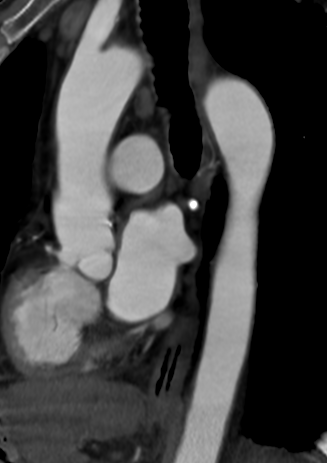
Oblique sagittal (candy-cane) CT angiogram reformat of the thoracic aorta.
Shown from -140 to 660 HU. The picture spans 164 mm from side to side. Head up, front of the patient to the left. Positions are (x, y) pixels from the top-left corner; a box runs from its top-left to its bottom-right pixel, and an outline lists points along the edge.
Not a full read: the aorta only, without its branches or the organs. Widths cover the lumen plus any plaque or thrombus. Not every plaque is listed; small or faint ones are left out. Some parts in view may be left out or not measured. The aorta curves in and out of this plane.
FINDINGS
Aorta from the ascending part to the arch outline (111, 26) (98, 47) (126, 49) (133, 52) (140, 63) (137, 80) (116, 119) (102, 157) (102, 182) (110, 202) (107, 215) (111, 222) (113, 250) (64, 253) (59, 250) (62, 246) (54, 217) (54, 204) (61, 192) (57, 133) (59, 95) (83, 35): single lumen, without aneurysm or stenosis, greatest width here about 32 mm.
Aorta from the descending thoracic part to the diaphragm outline (228, 79) (246, 84) (256, 94) (267, 114) (271, 133) (265, 175) (252, 207) (250, 315) (244, 352) (214, 462) (176, 462) (205, 352) (217, 265) (224, 252) (234, 210) (229, 166) (206, 109) (210, 87): normal, greatest width here about 27 mm.
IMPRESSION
No aneurysm, dissection or stenosis here.